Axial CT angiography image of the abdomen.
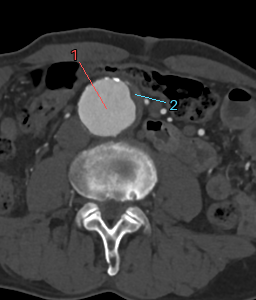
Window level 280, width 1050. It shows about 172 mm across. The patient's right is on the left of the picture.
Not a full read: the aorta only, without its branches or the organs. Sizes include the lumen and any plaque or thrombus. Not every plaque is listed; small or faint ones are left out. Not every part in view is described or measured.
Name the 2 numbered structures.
1. Patent lumen of the abdominal aorta.
2. Non-calcified wall material in the abdominal aorta.
Aneurysm of the abdominal aorta. Non-calcified plaque or thrombus.